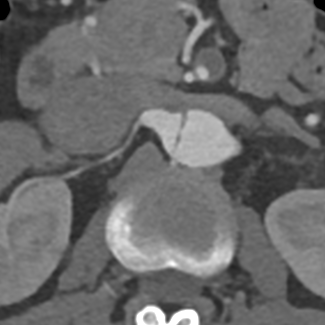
CT angiography of the abdomen, axial slice.
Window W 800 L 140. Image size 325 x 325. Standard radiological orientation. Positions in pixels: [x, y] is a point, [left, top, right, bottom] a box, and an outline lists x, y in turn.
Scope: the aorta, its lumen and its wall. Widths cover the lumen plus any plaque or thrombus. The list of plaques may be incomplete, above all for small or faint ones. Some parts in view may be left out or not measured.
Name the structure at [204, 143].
False lumen of the abdominal aorta.
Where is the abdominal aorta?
Outline [147, 109, 161, 109, 168, 114, 186, 114, 198, 109, 214, 112, 219, 116, 235, 152, 228, 159, 201, 170, 174, 161, 163, 147, 158, 133, 144, 121].
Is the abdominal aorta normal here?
Dissection, with two lumens.
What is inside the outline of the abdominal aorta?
True lumen: outline [147, 109, 161, 109, 166, 114, 185, 116, 173, 156, 163, 147, 158, 130, 144, 121], on the right side, near 300 HU. False lumen: outline [198, 109, 215, 114, 235, 149, 227, 159, 201, 169, 176, 160, 181, 131, 185, 124, 190, 124, 186, 114], along the left wall, about 300 HU.